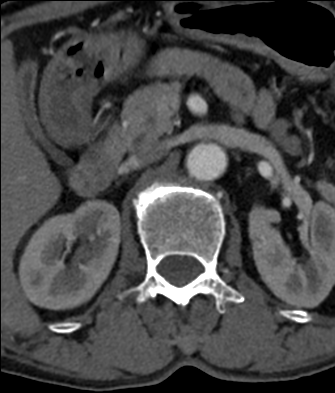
Axial CT angiogram image of the abdomen.
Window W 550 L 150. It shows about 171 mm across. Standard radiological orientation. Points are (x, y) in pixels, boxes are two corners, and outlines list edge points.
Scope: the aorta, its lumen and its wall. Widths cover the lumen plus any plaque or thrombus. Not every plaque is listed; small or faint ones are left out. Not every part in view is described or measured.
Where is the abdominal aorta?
(189, 145)-(224, 177).
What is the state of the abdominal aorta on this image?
Not aneurysmal, dissected or narrowed.
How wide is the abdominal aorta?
About 18 mm across.
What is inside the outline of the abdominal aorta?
Contrast-filled lumen: about 240 HU.